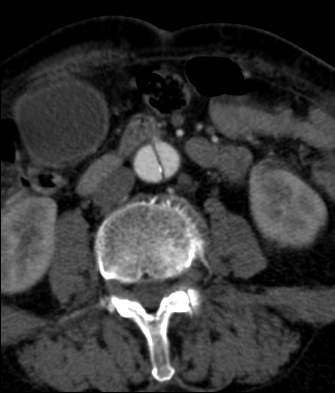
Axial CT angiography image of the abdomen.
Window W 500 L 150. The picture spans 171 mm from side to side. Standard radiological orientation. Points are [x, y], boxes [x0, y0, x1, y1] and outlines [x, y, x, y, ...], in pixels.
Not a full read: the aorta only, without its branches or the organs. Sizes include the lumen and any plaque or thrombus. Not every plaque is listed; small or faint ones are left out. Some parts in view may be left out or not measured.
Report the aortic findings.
Abdominal aorta [135, 144, 176, 180]: dissection, measuring 22 by 18 mm. True lumen: [146, 164], along the right wall. False lumen: outline [157, 144, 165, 144, 176, 155, 176, 168, 169, 175, 165, 173, 159, 154, 161, 152, 156, 147], along the left wall, near 250 HU.